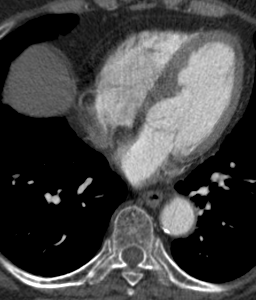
Axial CT angiography image of the chest.
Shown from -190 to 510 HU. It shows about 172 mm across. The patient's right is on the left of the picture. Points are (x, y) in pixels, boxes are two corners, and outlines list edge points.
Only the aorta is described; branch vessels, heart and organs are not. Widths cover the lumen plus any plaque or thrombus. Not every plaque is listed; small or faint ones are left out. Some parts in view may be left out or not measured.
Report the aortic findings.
Descending aorta: (159, 198)-(195, 235)
- finding: single lumen, without aneurysm or stenosis
- size: diameter about 25 mm
- lumen: outline (177, 198) (189, 204) (192, 210) (193, 220) (186, 231) (174, 234) (166, 225) (162, 217) (165, 208), about 320 HU
- wall calcification: (166, 230), along the right posterior wall